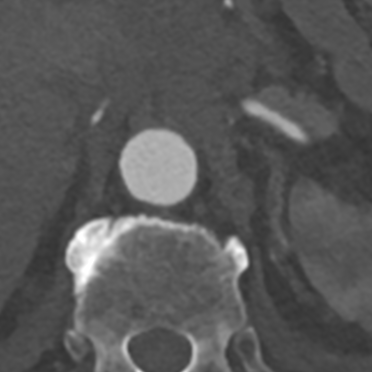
Transverse CT angiogram image through the aorta.
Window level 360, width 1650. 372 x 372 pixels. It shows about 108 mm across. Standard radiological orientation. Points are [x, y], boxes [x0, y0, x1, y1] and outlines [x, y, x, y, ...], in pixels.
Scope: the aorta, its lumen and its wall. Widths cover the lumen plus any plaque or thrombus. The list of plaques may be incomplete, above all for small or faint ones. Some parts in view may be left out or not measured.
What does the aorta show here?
Aorta: [121, 127, 196, 205]
- finding: no aneurysm, dissection or stenosis
- size: about 23 mm across
- contrast-filled lumen: near 640 HU